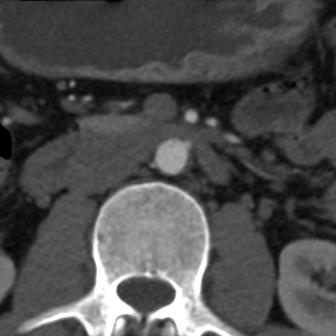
CT angiogram of the abdomen, axial slice.
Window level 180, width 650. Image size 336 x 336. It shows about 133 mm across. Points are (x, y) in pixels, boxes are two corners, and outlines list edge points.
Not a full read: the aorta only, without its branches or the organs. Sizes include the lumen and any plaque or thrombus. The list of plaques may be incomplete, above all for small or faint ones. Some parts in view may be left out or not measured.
Findings:
Abdominal aorta outline (168, 140) (179, 140) (186, 146) (185, 162) (176, 172) (166, 172) (157, 163) (158, 148): unremarkable, measuring 14 by 12 mm.
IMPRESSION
Normal aorta here.